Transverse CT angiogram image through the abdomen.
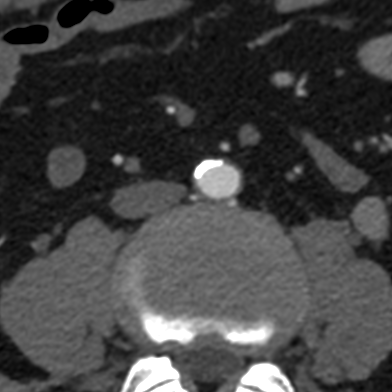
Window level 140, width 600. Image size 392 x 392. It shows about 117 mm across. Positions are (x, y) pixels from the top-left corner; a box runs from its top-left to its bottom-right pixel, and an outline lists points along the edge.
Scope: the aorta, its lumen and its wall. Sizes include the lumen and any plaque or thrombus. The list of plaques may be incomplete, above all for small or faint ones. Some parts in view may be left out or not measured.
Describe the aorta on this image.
Abdominal aorta (196, 162)-(238, 195): single lumen, without aneurysm or stenosis, about 10 mm wide, cut at a slant. Wall calcification: (202, 167), along the right anterior wall.